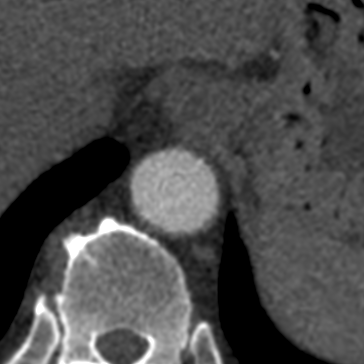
Axial CT angiography image of the aorta.
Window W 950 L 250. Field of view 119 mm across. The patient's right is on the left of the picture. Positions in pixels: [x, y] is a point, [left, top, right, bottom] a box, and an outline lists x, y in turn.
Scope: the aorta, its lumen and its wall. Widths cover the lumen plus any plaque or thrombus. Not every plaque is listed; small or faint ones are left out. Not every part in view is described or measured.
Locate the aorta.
Outline [161, 151, 188, 151, 200, 159, 215, 178, 215, 211, 190, 232, 169, 232, 155, 226, 145, 220, 134, 205, 134, 170, 147, 157].
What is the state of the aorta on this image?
No aneurysm, dissection or stenosis.
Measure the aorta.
About 28 mm across.
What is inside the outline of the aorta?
Lumen: about 370 HU.